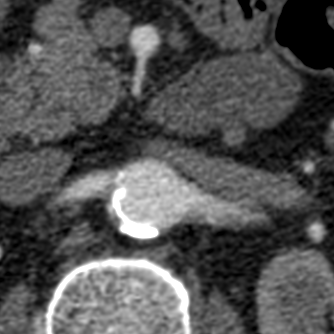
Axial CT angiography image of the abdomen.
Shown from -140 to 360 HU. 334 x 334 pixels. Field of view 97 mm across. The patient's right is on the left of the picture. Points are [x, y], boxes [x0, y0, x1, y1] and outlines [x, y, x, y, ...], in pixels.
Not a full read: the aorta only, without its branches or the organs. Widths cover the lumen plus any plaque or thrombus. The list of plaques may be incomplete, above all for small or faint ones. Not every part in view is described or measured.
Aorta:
Abdominal aorta [111, 161, 186, 238]: no aneurysm, dissection or stenosis, diameter about 22 mm. Patent lumen: [156, 195]. Calcified plaque: [134, 230], on the right posterior side.
Summary:
No aneurysm, dissection or stenosis here. Atherosclerosis, with calcified plaque.